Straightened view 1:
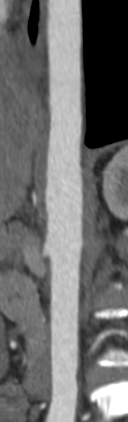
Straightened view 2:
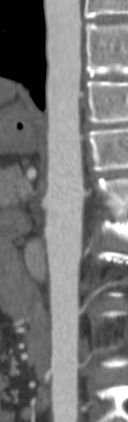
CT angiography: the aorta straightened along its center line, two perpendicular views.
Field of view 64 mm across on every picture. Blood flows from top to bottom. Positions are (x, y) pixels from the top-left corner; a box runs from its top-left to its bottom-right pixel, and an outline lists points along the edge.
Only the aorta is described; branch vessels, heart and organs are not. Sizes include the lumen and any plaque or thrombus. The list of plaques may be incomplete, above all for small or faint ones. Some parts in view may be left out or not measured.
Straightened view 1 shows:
Aorta from the descending thoracic part to the abdominal part (44, 0)-(81, 421): normal, up to about 17 mm wide on this picture.
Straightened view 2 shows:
Aorta from the descending thoracic part to the abdominal part (43, 0)-(83, 421): unremarkable, greatest width here about 18 mm.
Conclusion:
Normal aorta here.